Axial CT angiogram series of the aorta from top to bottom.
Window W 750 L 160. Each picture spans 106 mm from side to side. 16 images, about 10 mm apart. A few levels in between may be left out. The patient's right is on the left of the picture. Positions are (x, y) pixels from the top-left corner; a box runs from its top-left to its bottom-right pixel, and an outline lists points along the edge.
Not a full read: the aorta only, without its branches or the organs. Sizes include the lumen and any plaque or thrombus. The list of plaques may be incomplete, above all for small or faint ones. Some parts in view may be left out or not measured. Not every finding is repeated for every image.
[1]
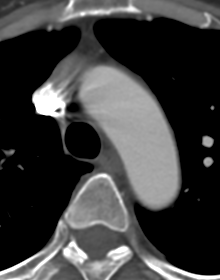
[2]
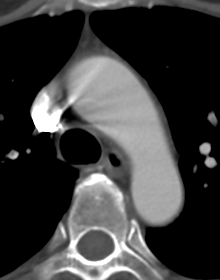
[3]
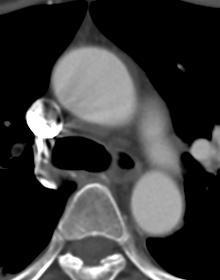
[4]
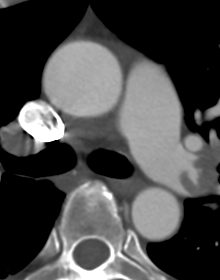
Image 4. Ascending aorta (44, 41)-(121, 115): slightly wide (borderline), with no dissection or stenosis, 38 x 36 mm. Descending aorta (132, 189)-(178, 238): normal, about 24 mm across.
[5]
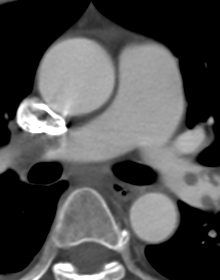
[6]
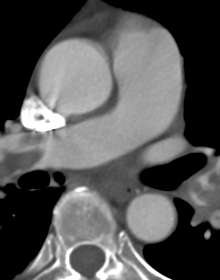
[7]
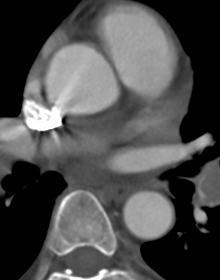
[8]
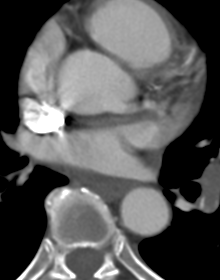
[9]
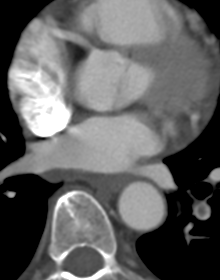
Image 7. Descending aorta (125, 193)-(171, 237): normal, about 22 mm across.
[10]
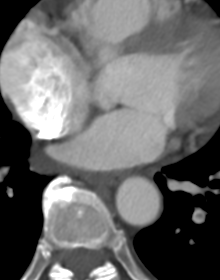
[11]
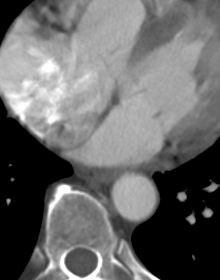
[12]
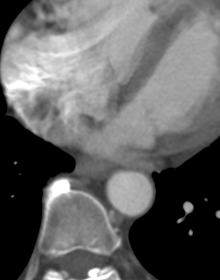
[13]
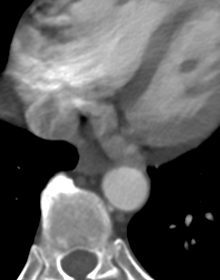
Image 13. Descending aorta (102, 166)-(146, 209): normal, measuring 22 by 21 mm.
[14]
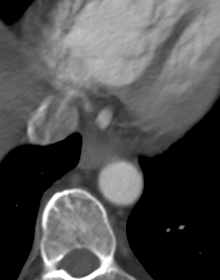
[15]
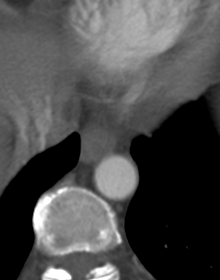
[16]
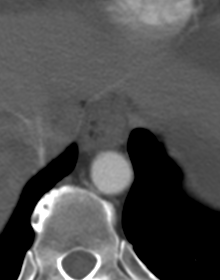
Image 15. Aorta (95, 157)-(135, 198): unremarkable, measuring 20 by 19 mm.
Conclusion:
Borderline calibre of the ascending aorta, seen from images 4 to 5. No dissection or stenosis on these images.